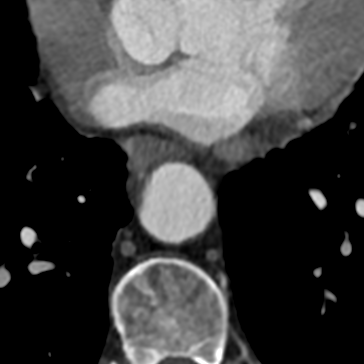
Transverse CT angiogram image through the chest.
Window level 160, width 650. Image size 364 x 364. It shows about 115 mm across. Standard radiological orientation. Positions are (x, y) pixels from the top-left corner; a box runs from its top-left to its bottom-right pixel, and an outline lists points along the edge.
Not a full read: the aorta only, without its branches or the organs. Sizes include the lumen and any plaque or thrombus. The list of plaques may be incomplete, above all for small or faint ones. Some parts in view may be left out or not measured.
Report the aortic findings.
Descending thoracic aorta (142, 165)-(211, 240): not aneurysmal, dissected or narrowed, 24 x 21 mm. Contrast-filled lumen: near 300 HU.